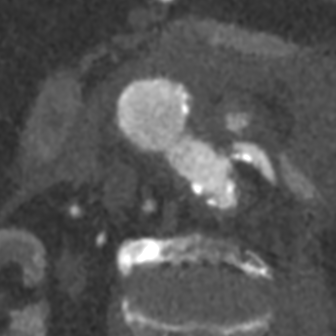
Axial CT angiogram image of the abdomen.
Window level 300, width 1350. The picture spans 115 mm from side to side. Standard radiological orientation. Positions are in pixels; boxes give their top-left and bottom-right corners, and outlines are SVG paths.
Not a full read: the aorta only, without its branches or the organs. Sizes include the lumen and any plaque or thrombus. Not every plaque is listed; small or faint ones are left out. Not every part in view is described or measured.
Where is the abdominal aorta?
Outline M128 76H165L195 91L211 115L245 117L237 139L249 150V159L233 173L237 202L231 208L203 204L189 194L184 177L150 167L132 155L113 122L116 88Z.
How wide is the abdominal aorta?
Cut lengthwise, about 30 mm wide.
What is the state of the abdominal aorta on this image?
Aneurysmal.
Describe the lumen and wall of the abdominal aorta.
Contrast-filled lumen: outline M144 88L156 89L164 101L176 98L184 127L209 142L212 155L231 170L226 187L229 196L237 195L231 208L211 198L198 179L178 175L162 151H144L118 129L122 105Z. Non-calcified wall material: outline M129 144L144 152H162L169 168L156 169L142 163L132 155Z; outline M194 93L200 96L210 115L207 140L196 138L185 127Z. Wall calcification: (x=125, y=96); (x=155, y=83); (x=184, y=108); (x=197, y=189); (x=229, y=189); (x=246, y=157).